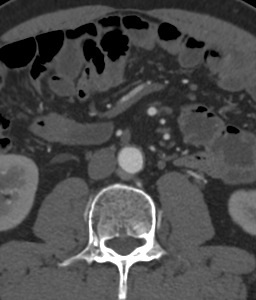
Transverse CT angiography image through the abdomen.
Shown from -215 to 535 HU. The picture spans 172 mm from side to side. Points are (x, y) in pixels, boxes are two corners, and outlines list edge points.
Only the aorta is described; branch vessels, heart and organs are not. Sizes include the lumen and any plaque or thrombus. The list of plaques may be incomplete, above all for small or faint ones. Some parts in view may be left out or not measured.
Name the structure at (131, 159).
Lumen of the abdominal aorta.
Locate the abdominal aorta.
(119, 147)-(142, 172).
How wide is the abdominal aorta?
Measuring 18 by 16 mm.
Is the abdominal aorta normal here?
Single lumen, without aneurysm or stenosis.
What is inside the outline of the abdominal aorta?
Lumen: near 300 HU.